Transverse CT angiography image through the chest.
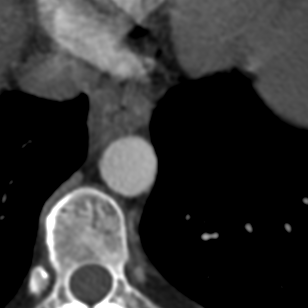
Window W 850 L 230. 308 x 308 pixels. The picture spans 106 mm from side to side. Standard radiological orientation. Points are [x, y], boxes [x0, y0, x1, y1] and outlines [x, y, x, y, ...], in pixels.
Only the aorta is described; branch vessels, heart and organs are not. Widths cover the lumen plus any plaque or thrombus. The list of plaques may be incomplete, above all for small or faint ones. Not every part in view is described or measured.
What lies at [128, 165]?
Lumen of the descending thoracic aorta.
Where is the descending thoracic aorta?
[102, 138, 155, 195].
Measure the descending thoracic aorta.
Measuring 20 by 19 mm.
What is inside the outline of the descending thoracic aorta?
Lumen: near 350 HU.
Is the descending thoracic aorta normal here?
Unremarkable.